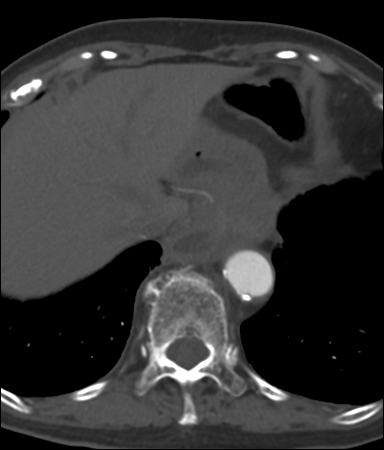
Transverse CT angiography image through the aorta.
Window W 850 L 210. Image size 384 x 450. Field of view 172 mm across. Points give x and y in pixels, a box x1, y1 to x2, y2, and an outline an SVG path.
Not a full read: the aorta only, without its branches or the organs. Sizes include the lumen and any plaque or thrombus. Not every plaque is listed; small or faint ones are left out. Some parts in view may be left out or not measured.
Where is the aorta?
x1=224 y1=252 x2=270 y2=299.
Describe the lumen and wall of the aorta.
Patent lumen: near 420 HU. Wall calcification: (x=246, y=297), along the posterior wall.
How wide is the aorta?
21 x 20 mm.
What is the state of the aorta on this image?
Single lumen, without aneurysm or stenosis.